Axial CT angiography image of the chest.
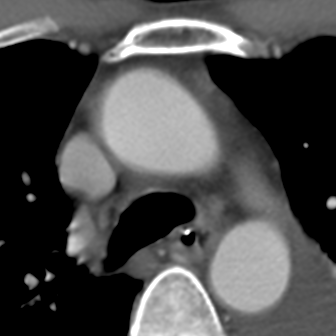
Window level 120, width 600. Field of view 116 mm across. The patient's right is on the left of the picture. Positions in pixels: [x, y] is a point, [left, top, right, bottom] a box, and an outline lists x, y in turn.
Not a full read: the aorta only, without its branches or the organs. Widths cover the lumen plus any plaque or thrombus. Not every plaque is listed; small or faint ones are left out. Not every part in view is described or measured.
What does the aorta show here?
Ascending aorta outline [139, 69, 158, 71, 171, 79, 205, 115, 214, 131, 216, 157, 204, 169, 183, 173, 138, 169, 119, 159, 105, 143, 101, 136, 101, 109, 105, 95, 123, 75]: no aneurysm, dissection or stenosis, about 32 mm wide, cut at a slant.
Descending aorta outline [247, 222, 268, 222, 282, 236, 288, 250, 288, 279, 284, 290, 272, 304, 255, 312, 227, 304, 211, 284, 211, 264, 221, 240, 233, 228]: single lumen, without aneurysm or stenosis, diameter about 29 mm. Patent lumen: near 240 HU.